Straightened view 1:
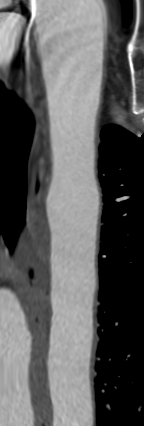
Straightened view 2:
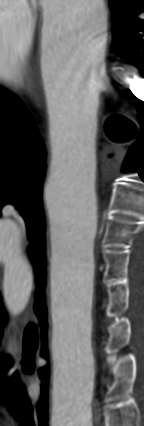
Straightened (curved planar) CT angiography reformats of the aorta in two planes at right angles.
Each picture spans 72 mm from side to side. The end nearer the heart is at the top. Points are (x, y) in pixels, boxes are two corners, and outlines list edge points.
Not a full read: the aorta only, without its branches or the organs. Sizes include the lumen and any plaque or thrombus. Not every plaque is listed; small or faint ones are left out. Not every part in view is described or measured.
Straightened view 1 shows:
Aorta from the ascending part to the descending thoracic part outline (26, 0) (102, 1) (101, 76) (91, 142) (94, 147) (92, 176) (98, 199) (90, 307) (90, 341) (96, 346) (96, 403) (91, 405) (90, 425) (53, 423) (49, 381) (53, 318) (52, 228) (47, 202) (53, 179) (54, 154) (37, 13): single lumen, without aneurysm or stenosis, greatest width here about 31 mm. Non-calcified plaque or thrombus: outline (92, 342) (96, 346) (94, 367) (96, 397) (93, 404) (90, 401) (87, 379) (87, 362) (91, 355), about 60 HU.
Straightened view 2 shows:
Aorta from the ascending part to the descending thoracic part outline (39, 0) (101, 0) (105, 18) (101, 33) (106, 35) (105, 87) (97, 96) (92, 139) (96, 225) (89, 337) (96, 364) (91, 425) (52, 425) (49, 415) (53, 241) (45, 191) (53, 153) (41, 68) (44, 8): not aneurysmal, dissected or narrowed, greatest width here about 31 mm. Non-calcified plaque or thrombus: (51, 379); (52, 364).
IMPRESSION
No aneurysm, dissection or stenosis here. Atherosclerosis, with non-calcified plaque or thrombus.